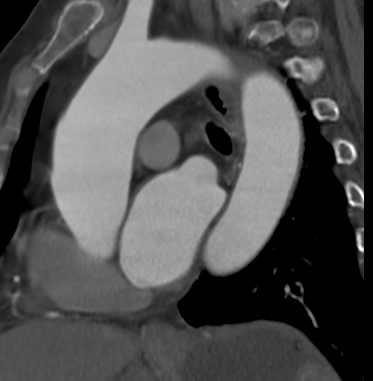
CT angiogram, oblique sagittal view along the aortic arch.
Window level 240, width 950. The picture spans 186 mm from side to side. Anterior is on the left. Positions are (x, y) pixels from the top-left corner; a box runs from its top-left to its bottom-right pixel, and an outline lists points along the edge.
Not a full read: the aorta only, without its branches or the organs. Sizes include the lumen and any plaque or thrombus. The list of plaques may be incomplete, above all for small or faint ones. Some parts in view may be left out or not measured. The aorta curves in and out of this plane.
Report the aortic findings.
Aorta from the ascending part to the arch outline (121, 26) (146, 31) (149, 41) (161, 38) (174, 43) (195, 43) (212, 48) (225, 60) (227, 74) (216, 72) (205, 75) (165, 102) (150, 116) (138, 131) (135, 139) (124, 214) (116, 228) (114, 240) (77, 240) (60, 212) (52, 185) (56, 129) (75, 94) (104, 57): wider than usual in the ascending part, greatest width here about 40 mm.
Descending aorta outline (263, 73) (280, 84) (292, 103) (299, 129) (295, 172) (280, 214) (269, 234) (255, 252) (241, 265) (229, 270) (215, 270) (206, 259) (206, 247) (210, 236) (231, 202) (245, 160) (247, 140) (243, 114) (243, 87) (250, 76): no aneurysm, dissection or stenosis, up to about 26 mm wide on this picture.